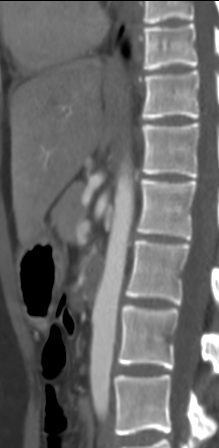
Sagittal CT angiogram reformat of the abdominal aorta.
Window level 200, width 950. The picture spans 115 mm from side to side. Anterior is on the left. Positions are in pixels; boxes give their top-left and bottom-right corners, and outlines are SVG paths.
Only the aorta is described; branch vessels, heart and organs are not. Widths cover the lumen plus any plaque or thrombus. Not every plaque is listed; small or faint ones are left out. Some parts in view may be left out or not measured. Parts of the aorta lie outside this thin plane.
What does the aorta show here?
Abdominal aorta: outline M122 174H128L131 182L132 214L125 249L122 283L115 311L108 402L95 403L91 379L93 311L98 287L105 271V260L114 218L115 198L118 191V181Z
- finding: normal
- size: greatest width here about 12 mm